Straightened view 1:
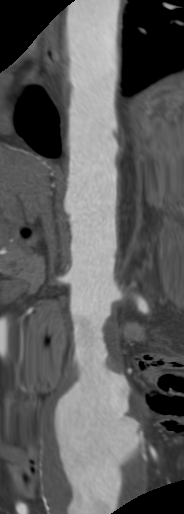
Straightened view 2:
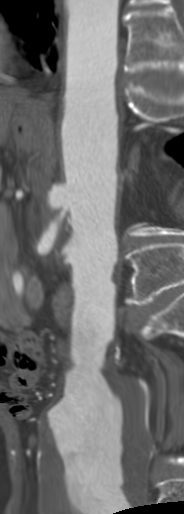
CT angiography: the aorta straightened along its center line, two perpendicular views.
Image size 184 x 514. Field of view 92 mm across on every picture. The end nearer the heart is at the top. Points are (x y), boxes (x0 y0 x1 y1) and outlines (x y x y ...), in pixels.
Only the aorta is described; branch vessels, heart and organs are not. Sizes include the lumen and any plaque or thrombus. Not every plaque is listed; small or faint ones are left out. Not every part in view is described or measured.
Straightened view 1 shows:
Aorta from the descending thoracic part to the abdominal part (64 0 120 346): no aneurysm, dissection or stenosis, up to about 26 mm wide on this picture. Non-calcified wall material: outline (113 314 115 315 112 320 113 327 118 330 120 337 115 343 110 344 103 341 105 336 103 329 107 319), near 30 HU.
Abdominal aorta (36 341 148 513): aneurysmal, greatest width here about 52 mm. Lumen: outline (75 345 105 347 108 355 105 366 122 374 130 387 128 410 123 414 137 421 142 432 143 445 120 466 121 489 116 509 110 513 68 513 73 492 60 458 54 418 59 399 78 378 73 360). Non-calcified wall material: outline (72 342 72 366 77 375 74 384 58 399 53 418 59 458 72 496 67 513 51 513 43 494 42 464 38 458 43 450 38 443 39 414 45 411 50 396 62 386 57 380 63 376); outline (107 344 115 344 118 348 123 371 119 372 107 366 110 359); outline (138 449 141 450 141 456 146 461 144 468 147 483 143 486 143 493 119 506 119 494 122 489 121 466 133 458).
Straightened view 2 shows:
Aorta from the descending thoracic part to the abdominal part (47 0 120 353): mild dilatation near the diaphragm, up to about 29 mm wide on this picture. Non-calcified wall material: (111 345).
Abdominal aorta (35 339 153 513): aneurysmal dilatation, up to about 55 mm wide on this picture. Lumen: (88 428). Non-calcified wall material: (51 473); (135 437).
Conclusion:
Aneurysm of the abdominal aorta. Mild dilatation of the aorta. Non-calcified plaque or thrombus.